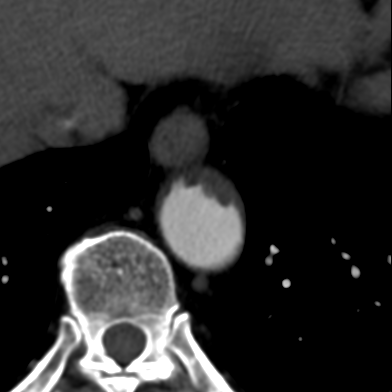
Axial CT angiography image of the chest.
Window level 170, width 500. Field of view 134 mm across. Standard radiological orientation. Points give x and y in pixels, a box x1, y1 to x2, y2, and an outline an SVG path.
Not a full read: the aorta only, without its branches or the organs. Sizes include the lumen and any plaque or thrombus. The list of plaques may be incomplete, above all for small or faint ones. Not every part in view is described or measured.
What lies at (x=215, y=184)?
Non-calcified wall material in the descending aorta.
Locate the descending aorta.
x1=159 y1=168 x2=240 y2=267.
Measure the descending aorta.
Short axis about 28 mm (oblique cut).
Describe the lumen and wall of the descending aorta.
Lumen: (x=200, y=230), on the posterior side. Non-calcified wall material: (x=215, y=184), on the anterior side.
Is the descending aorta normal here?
Single lumen, without aneurysm or stenosis.